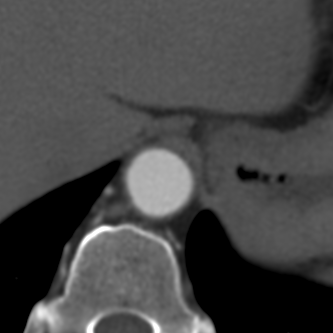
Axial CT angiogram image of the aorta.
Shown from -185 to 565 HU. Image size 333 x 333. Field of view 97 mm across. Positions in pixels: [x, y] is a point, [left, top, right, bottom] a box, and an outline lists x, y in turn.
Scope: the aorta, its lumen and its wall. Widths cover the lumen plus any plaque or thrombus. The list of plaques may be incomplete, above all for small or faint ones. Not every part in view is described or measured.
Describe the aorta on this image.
[{"segment": "aorta", "location": "[127, 148, 191, 216]", "finding": "single lumen, without aneurysm or stenosis", "size": "diameter about 20 mm"}]